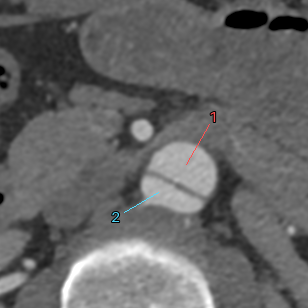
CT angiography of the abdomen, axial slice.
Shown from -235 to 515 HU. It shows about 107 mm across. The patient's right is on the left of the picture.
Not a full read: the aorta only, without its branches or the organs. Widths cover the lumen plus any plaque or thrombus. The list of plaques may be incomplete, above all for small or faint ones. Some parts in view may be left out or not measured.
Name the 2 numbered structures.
1. False lumen of the abdominal aorta.
2. True lumen of the abdominal aorta.
Dissection of the abdominal aorta.